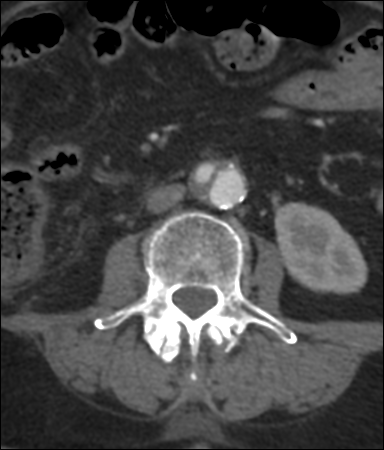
Axial CT angiogram image of the abdomen.
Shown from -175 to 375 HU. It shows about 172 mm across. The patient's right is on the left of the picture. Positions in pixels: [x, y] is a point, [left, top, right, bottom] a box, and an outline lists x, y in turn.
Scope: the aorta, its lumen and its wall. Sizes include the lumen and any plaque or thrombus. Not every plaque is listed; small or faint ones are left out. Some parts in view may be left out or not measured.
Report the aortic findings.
Abdominal aorta outline [206, 162, 232, 164, 245, 177, 245, 197, 228, 209, 218, 209, 200, 200, 192, 192, 189, 179, 192, 171]: dissection, measuring 26 by 21 mm. True lumen: outline [226, 169, 239, 174, 243, 183, 242, 191, 236, 203, 224, 200, 223, 203, 219, 203, 218, 200, 212, 202, 210, 189, 213, 182, 221, 177], on the left side. False lumen: outline [205, 164, 213, 165, 213, 172, 208, 180, 198, 182, 198, 168], on the right anterior side, near 210 HU. Non-calcified plaque or thrombus: [197, 188], on the right side; [220, 166], on the anterior side. Calcified plaque: [224, 206], on the posterior side; [241, 198], on the left posterior side.